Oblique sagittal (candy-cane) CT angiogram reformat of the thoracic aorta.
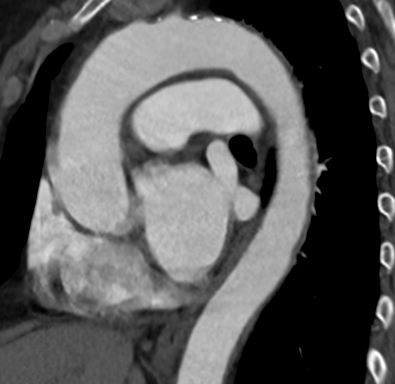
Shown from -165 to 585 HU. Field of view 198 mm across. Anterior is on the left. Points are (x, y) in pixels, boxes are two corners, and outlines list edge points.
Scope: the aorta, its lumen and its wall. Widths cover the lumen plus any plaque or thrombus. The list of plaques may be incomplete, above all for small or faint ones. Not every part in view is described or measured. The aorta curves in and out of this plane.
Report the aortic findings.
Aorta from the ascending part to the diaphragm: (57, 4)-(314, 383)
- finding: single lumen, without dissection or stenosis; this cut does not show the true width
- size: greatest width here about 33 mm
- non-calcified plaque or thrombus: outline (168, 5) (177, 5) (189, 17) (185, 19) (175, 12) (160, 18) (166, 12); outline (256, 310) (259, 312) (253, 327) (237, 351) (231, 363) (231, 370) (225, 376) (226, 366) (235, 343); outline (306, 221) (308, 222) (305, 229) (306, 236) (291, 263) (292, 249)